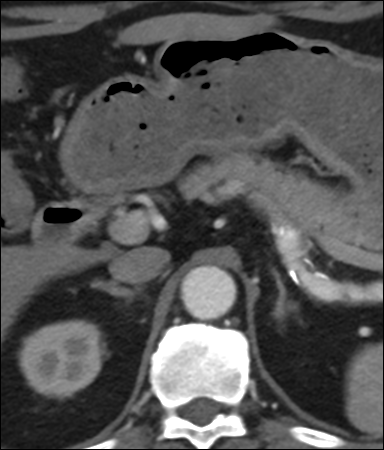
Transverse CT angiogram image through the abdomen.
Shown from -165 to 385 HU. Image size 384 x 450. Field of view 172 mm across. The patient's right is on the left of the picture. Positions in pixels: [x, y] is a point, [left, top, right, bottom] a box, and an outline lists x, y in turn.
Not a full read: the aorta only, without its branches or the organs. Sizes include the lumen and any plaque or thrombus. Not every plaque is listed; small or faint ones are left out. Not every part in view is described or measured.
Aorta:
Abdominal aorta outline [200, 267, 216, 267, 233, 282, 233, 300, 227, 309, 216, 317, 197, 317, 185, 304, 183, 282, 192, 270]: not aneurysmal, dissected or narrowed, about 23 mm across. Contrast-filled lumen: about 230 HU.
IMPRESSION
No aneurysm, dissection or stenosis here.